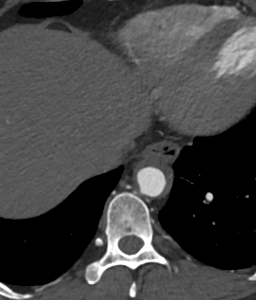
Axial CT angiogram image of the chest.
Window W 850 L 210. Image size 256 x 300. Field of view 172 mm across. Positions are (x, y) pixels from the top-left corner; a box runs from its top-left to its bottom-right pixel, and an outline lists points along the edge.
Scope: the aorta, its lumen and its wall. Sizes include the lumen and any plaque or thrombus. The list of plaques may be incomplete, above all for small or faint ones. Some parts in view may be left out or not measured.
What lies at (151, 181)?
Contrast-filled lumen of the descending aorta.
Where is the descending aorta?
Outline (146, 160) (162, 162) (170, 170) (171, 186) (169, 191) (162, 197) (146, 197) (135, 185) (135, 169) (141, 162).
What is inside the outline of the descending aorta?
Contrast-filled lumen: outline (146, 167) (156, 168) (161, 171) (164, 176) (164, 187) (162, 191) (155, 196) (142, 193) (137, 181) (137, 173), taking 55% of the vessel's area, about 440 HU. Wall thickening: (161, 166), on the left anterior side, near 50 HU.
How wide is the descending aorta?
About 26 mm across.
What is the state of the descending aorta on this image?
Non-enhancing wall thickening beside the lumen.